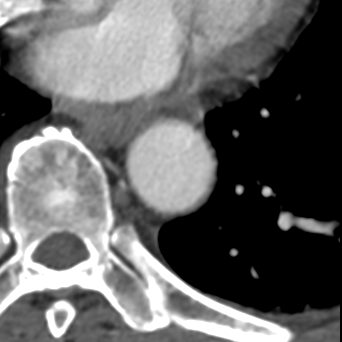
Axial CT angiogram image of the chest.
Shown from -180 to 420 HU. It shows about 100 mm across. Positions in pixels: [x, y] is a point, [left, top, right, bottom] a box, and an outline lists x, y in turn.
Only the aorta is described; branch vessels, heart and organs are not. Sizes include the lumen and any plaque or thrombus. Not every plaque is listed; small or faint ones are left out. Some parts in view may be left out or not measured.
FINDINGS
Descending thoracic aorta [130, 121, 212, 209]: single lumen, without aneurysm or stenosis, measuring 26 by 24 mm.
Impression:
No aneurysm, dissection or stenosis here.